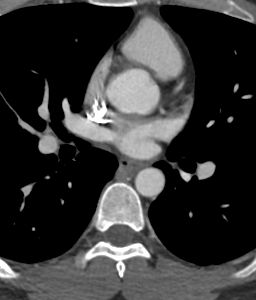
Axial CT angiogram image of the chest.
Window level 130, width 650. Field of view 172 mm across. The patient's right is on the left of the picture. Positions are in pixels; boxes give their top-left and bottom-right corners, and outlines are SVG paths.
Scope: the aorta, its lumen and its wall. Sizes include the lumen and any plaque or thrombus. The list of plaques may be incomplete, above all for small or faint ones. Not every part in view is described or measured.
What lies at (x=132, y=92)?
Patent lumen of the proximal ascending aorta.
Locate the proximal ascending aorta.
x1=107 y1=70 x2=158 y2=113.
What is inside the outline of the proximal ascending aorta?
Patent lumen: near 290 HU.
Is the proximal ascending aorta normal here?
Normal.
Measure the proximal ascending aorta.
About 29 mm wide, cut at a slant.
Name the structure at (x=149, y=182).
Patent lumen of the descending aorta.
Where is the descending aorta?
x1=136 y1=168 x2=163 y2=195.
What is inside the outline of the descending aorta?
Patent lumen: near 270 HU.
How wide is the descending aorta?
Diameter about 19 mm.
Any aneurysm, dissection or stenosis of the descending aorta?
Unremarkable.